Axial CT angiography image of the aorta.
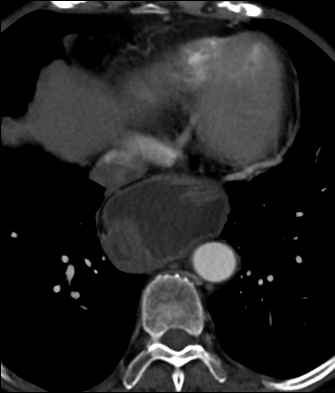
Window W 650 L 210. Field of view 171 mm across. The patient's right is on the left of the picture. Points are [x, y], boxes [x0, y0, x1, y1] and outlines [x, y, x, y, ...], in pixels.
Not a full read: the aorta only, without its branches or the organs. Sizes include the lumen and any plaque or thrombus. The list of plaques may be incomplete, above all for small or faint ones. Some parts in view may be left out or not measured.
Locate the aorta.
[194, 244, 233, 281].
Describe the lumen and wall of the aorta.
Patent lumen: about 310 HU.
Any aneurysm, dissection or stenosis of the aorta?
Not aneurysmal, dissected or narrowed.
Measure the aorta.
Measuring 21 by 19 mm.